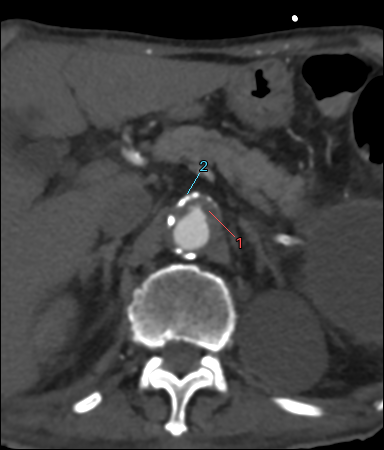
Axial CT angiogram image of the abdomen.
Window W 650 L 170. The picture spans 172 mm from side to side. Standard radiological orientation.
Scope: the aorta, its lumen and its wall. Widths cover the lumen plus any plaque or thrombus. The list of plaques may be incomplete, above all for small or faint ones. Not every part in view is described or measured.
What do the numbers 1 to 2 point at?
1. Non-calcified wall material in the abdominal aorta.
2. Calcified plaque in the abdominal aorta.
Stenosis of the abdominal aorta. Calcified plaque.